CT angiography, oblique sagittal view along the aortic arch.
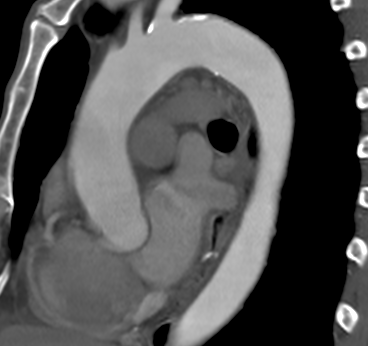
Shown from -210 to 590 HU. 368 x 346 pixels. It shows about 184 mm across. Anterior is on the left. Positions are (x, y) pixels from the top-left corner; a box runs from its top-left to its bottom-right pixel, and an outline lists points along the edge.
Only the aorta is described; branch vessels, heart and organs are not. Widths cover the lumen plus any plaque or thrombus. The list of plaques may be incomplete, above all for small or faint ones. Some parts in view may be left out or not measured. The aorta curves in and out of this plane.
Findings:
Aorta from the ascending part to the diaphragm (72, 15)-(291, 345): no aneurysm, dissection or stenosis, up to about 28 mm wide on this picture. Wall calcification: (150, 28); (200, 17); (216, 72).
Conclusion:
No aneurysm, dissection or stenosis here. Atherosclerosis, with calcified plaque.